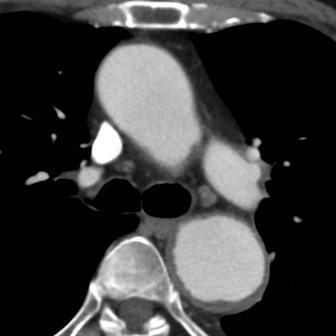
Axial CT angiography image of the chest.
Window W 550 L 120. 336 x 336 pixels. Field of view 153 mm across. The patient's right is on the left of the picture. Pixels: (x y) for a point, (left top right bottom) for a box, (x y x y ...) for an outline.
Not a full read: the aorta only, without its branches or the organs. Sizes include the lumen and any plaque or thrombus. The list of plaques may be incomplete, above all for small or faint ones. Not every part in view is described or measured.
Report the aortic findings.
Ascending aorta (99 46 199 164): borderline in width, below aneurysm size; no dissection or stenosis, short axis about 38 mm (oblique cut).
Descending thoracic aorta (172 213 269 311): aneurysmal, 45 x 45 mm. Non-calcified plaque or thrombus: outline (175 276 180 278 191 295 203 301 237 301 249 295 259 285 262 285 262 289 253 299 238 308 215 311 203 308 188 299 179 288), on the posterior side; outline (250 225 258 230 267 245 269 268 266 280 263 280 265 270 263 251 250 230), along the left wall.